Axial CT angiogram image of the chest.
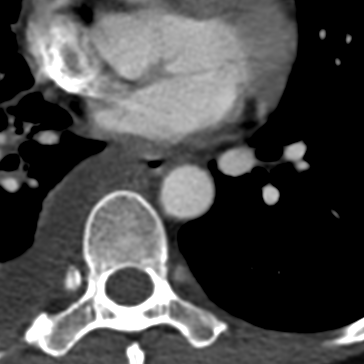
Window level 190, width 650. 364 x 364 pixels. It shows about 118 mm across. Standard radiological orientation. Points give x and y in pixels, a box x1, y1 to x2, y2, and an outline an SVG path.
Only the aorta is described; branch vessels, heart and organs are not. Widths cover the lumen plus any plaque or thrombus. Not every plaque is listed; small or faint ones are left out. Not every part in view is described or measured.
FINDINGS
Descending thoracic aorta x1=161 y1=166 x2=212 y2=217: unremarkable, 17 x 16 mm. Contrast-filled lumen: near 330 HU.
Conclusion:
Normal aorta here.